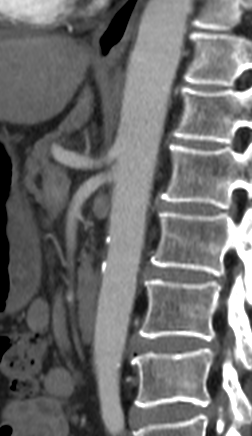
CT angiography of the abdomen, sagittal view.
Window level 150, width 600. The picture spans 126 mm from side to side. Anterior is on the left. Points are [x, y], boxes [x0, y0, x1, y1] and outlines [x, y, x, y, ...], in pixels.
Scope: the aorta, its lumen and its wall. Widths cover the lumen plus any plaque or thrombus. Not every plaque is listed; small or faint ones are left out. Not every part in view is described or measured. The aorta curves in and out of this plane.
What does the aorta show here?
Aorta from the descending thoracic part to the abdominal part outline [152, 0, 189, 0, 189, 11, 162, 119, 163, 148, 147, 190, 133, 310, 127, 315, 116, 385, 99, 385, 98, 372, 91, 370, 94, 314, 107, 216, 112, 213, 116, 185, 104, 175, 110, 170, 108, 154, 117, 124, 122, 122, 132, 52]: single lumen, without aneurysm or stenosis, up to about 24 mm wide on this picture. Non-calcified plaque or thrombus: [100, 282]; [105, 254]; [161, 143]. Calcified plaque: [104, 265]; [108, 239].
Left iliac artery [99, 386, 123, 430]: no aneurysm, dissection or stenosis.